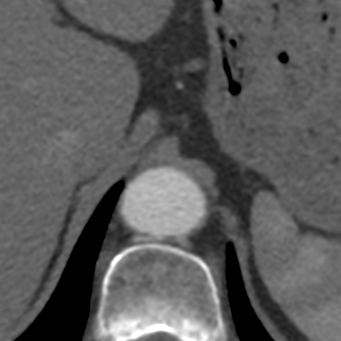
Transverse CT angiogram image through the aorta.
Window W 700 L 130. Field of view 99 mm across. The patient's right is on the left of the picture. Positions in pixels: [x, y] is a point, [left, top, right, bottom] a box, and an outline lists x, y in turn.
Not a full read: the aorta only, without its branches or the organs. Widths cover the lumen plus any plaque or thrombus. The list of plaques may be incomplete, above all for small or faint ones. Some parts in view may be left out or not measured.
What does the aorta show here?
Aorta: outline [159, 166, 172, 166, 198, 185, 205, 199, 205, 213, 189, 232, 151, 239, 123, 218, 123, 195, 137, 176]
- finding: not aneurysmal, dissected or narrowed
- size: 24 x 21 mm